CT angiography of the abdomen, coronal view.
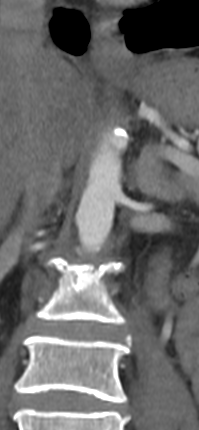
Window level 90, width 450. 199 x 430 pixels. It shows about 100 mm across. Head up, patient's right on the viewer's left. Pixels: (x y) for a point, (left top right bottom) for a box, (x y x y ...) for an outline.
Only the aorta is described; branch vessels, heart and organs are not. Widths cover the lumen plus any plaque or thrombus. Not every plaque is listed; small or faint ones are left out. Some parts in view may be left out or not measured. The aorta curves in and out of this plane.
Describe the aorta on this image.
Abdominal aorta outline (102 147 108 147 117 153 118 189 111 210 110 225 103 241 96 248 86 248 80 238 77 217 83 195 89 184 91 167): not aneurysmal, dissected or narrowed, up to about 17 mm wide on this picture.